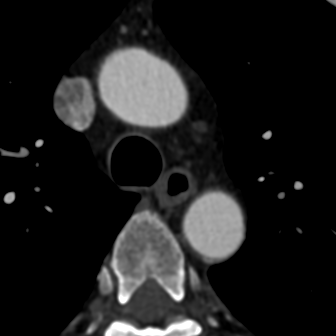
Axial CT angiography image of the chest.
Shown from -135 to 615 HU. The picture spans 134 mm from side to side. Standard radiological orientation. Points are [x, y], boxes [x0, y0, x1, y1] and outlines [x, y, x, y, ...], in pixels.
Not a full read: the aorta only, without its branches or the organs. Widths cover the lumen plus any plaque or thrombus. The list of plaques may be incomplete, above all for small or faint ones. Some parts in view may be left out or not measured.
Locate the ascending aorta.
Outline [127, 49, 144, 50, 166, 62, 177, 73, 185, 89, 185, 106, 173, 122, 165, 125, 139, 125, 124, 120, 105, 105, 98, 86, 102, 67, 112, 54].
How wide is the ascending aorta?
Short axis about 28 mm (oblique cut).
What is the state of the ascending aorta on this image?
No aneurysm, dissection or stenosis.
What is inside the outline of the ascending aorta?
Contrast-filled lumen: about 370 HU.
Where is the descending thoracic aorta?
Outline [213, 192, 229, 197, 241, 213, 242, 238, 225, 256, 203, 255, 184, 232, 184, 219, 191, 205, 203, 195].
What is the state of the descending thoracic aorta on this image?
Single lumen, without aneurysm or stenosis.
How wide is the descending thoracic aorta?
Diameter about 25 mm.
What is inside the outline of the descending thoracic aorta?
Contrast-filled lumen: about 340 HU.